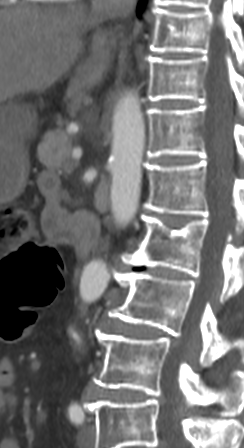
CT angiography of the abdomen, sagittal view.
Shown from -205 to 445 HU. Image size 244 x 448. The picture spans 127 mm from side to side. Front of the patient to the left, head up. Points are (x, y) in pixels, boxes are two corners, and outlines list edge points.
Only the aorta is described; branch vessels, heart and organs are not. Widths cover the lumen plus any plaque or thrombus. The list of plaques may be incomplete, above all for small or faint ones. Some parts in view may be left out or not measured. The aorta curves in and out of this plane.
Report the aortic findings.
Aorta from the diaphragm to the abdominal part outline (125, 94) (136, 94) (138, 99) (139, 112) (142, 114) (144, 125) (144, 145) (140, 164) (138, 205) (130, 220) (117, 222) (111, 201) (112, 173) (107, 165) (112, 152) (113, 116) (118, 101): single lumen, without aneurysm or stenosis, greatest width here about 17 mm. Wall calcification: (111, 159).
Abdominal aorta outline (94, 259) (99, 259) (106, 264) (110, 276) (99, 296) (93, 301) (85, 301) (80, 292) (81, 276) (84, 266): no aneurysm, dissection or stenosis, greatest width here about 14 mm.